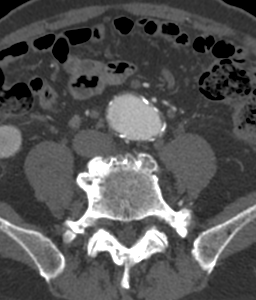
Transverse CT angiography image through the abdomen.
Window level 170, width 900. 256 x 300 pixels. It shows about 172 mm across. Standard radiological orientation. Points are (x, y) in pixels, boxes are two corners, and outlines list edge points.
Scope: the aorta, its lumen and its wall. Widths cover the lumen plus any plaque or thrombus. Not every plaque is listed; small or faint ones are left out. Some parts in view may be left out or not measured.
Findings:
Abdominal aorta outline (123, 94) (142, 96) (164, 115) (166, 127) (160, 136) (153, 140) (132, 139) (125, 141) (116, 139) (109, 134) (107, 130) (107, 109) (109, 102) (115, 96): aneurysm, measuring 42 by 32 mm. Lumen: about 340 HU. Non-calcified plaque or thrombus: outline (108, 124) (115, 131) (113, 134) (117, 137) (116, 138) (109, 134) (107, 130), on the right posterior side; (162, 117), on the left side. Calcified plaque: (111, 103), along the right anterior wall; (122, 136), on the right posterior side; (145, 101), along the left anterior wall; (155, 109), on the left anterior side; (163, 128), on the left side.
Conclusion:
Aneurysm of the abdominal aorta. Calcified plaque and non-calcified plaque or thrombus.